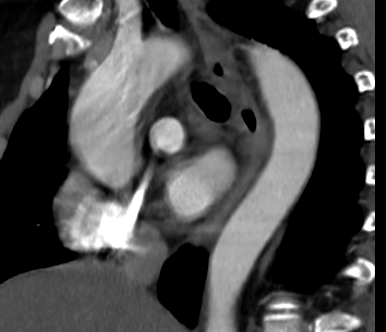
Oblique sagittal (candy-cane) CT angiography reformat of the thoracic aorta.
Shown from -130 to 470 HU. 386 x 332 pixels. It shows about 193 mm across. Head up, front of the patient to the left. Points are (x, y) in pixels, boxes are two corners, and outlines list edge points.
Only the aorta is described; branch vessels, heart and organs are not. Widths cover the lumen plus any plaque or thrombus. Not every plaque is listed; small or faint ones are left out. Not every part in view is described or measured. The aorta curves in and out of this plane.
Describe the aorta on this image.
Aorta from the ascending part to the arch outline (140, 38) (173, 40) (183, 46) (184, 57) (136, 116) (133, 126) (138, 128) (133, 131) (141, 133) (136, 141) (139, 166) (135, 179) (139, 181) (127, 187) (105, 187) (82, 171) (70, 146) (69, 118) (75, 93) (91, 73) (90, 65) (100, 63) (116, 45): single lumen, without aneurysm or stenosis, greatest width here about 32 mm.
Descending thoracic aorta outline (260, 47) (276, 50) (304, 78) (311, 90) (316, 111) (316, 136) (319, 138) (314, 143) (313, 159) (301, 189) (265, 241) (233, 298) (230, 305) (233, 331) (207, 331) (213, 253) (225, 225) (256, 185) (274, 148) (274, 119) (262, 93) (256, 61) (253, 61) (253, 50): no aneurysm, dissection or stenosis, up to about 22 mm wide on this picture.